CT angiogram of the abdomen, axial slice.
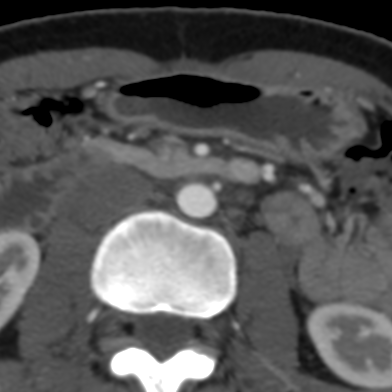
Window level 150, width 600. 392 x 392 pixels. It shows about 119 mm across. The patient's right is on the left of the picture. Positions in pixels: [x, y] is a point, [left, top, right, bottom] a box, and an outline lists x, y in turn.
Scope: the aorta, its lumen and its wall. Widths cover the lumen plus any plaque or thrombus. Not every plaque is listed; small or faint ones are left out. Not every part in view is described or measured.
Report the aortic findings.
[{"segment": "abdominal aorta", "location": "[180, 186, 212, 216]", "finding": "not aneurysmal, dissected or narrowed", "size": "10 x 9 mm"}]